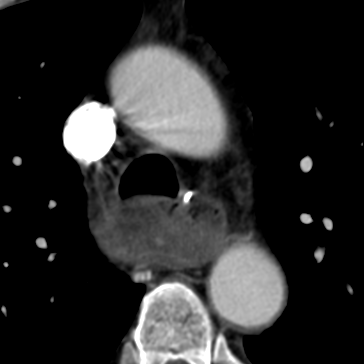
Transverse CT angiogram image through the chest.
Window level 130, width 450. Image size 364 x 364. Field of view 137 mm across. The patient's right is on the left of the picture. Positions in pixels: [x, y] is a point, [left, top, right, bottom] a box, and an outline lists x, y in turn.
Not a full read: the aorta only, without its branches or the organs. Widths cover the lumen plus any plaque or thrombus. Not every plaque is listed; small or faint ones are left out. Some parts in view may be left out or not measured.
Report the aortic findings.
Ascending aorta [112, 47, 224, 155]: no dissection or stenosis seen; the true width is hard to judge on this cut, short axis about 32 mm (oblique cut).
Descending thoracic aorta [209, 245, 283, 326]: single lumen, without aneurysm or stenosis, diameter about 29 mm.